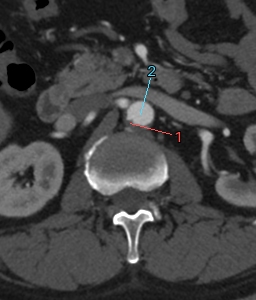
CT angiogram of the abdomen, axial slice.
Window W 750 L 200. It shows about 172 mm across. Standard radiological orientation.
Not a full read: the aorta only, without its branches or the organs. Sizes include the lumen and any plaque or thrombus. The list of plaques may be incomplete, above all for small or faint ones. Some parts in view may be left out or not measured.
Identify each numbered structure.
1. Non-calcified wall material in the abdominal aorta.
2. Lumen of the abdominal aorta.
No aneurysm, dissection or stenosis here. Atherosclerosis, with non-calcified plaque or thrombus.